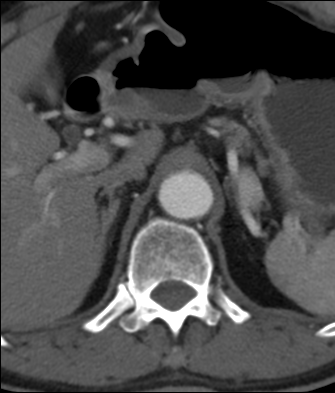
Axial CT angiography image of the aorta.
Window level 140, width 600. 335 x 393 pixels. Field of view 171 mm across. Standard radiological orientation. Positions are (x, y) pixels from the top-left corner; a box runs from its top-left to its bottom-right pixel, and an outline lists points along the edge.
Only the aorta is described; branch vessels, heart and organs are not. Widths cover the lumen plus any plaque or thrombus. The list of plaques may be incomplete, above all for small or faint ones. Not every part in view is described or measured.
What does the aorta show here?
[{"segment": "aorta", "location": "(160, 173)-(211, 218)", "finding": "no aneurysm, dissection or stenosis", "size": "diameter about 25 mm", "patent lumen": "about 250 HU"}]